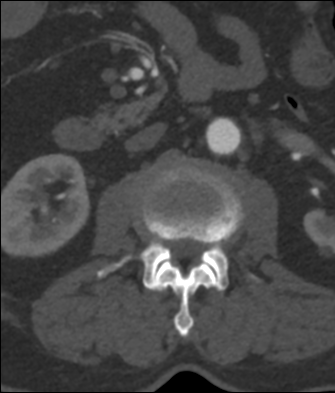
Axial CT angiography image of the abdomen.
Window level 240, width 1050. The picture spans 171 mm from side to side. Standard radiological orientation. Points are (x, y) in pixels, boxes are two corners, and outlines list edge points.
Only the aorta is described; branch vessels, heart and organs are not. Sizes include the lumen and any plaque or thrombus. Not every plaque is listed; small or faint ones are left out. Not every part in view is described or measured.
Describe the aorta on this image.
Abdominal aorta: outline (216, 119) (228, 119) (239, 131) (239, 141) (232, 151) (216, 152) (208, 144) (208, 127)
- finding: not aneurysmal, dissected or narrowed
- size: measuring 18 by 17 mm